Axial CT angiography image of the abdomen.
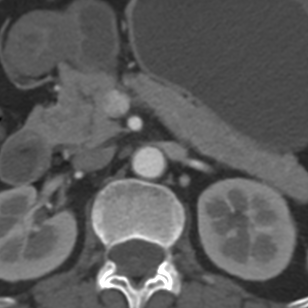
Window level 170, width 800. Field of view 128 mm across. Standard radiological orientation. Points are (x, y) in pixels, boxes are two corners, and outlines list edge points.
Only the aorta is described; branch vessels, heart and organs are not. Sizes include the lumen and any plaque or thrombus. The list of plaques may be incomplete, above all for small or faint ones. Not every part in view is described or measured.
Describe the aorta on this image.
Abdominal aorta: (133, 147)-(164, 178)
- finding: unremarkable
- size: about 13 mm across